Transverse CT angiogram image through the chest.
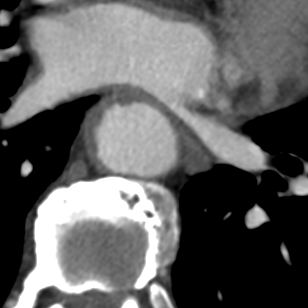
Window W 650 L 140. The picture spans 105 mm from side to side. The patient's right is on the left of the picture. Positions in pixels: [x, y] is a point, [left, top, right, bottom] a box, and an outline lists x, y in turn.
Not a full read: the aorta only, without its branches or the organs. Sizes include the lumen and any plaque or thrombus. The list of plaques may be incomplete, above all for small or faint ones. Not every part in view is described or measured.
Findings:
Descending thoracic aorta [88, 98, 173, 173]: single lumen, without aneurysm or stenosis, short axis about 25 mm (oblique cut). Non-calcified wall material: [96, 119], on the right anterior side, near 70 HU.
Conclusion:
No aneurysm, dissection or stenosis here. Atherosclerosis, with non-calcified plaque or thrombus.